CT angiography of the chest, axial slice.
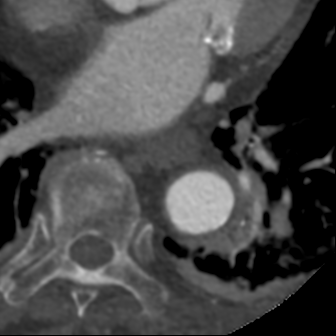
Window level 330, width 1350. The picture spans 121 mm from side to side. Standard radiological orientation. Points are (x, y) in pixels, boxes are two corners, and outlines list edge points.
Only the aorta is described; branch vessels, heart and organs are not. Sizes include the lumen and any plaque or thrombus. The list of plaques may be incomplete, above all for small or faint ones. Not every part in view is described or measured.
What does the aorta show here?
Descending thoracic aorta: (165, 171)-(233, 235)
- finding: no aneurysm, dissection or stenosis
- size: about 24 mm across